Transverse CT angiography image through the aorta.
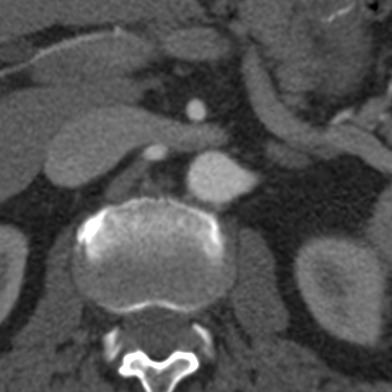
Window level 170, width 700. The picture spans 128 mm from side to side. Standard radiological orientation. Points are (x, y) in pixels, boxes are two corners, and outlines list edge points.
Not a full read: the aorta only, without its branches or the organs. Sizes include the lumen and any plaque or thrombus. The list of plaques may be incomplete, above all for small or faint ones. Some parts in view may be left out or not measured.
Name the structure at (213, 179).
Lumen of the aorta.
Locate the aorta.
Outline (202, 153) (220, 153) (240, 169) (238, 190) (231, 199) (223, 203) (203, 203) (188, 192) (186, 171).
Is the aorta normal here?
Single lumen, without aneurysm or stenosis.
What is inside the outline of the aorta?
Lumen: about 270 HU.
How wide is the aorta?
18 x 17 mm.